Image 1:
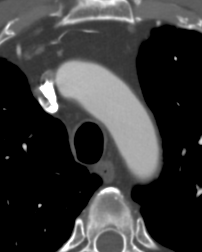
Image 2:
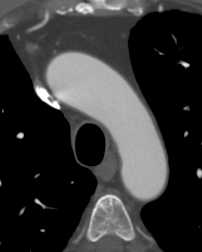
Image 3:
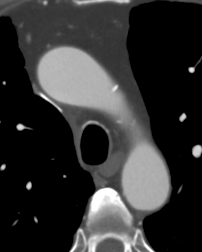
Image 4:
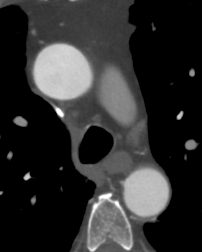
Consecutive axial CT images running from head to feet.
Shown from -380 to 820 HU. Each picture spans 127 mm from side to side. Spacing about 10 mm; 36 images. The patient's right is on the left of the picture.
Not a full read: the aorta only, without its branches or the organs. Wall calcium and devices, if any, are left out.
Images 1 to 4: ascending aorta, aortic arch and descending thoracic aorta.
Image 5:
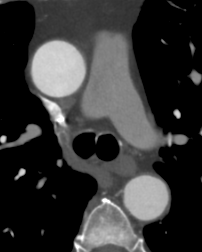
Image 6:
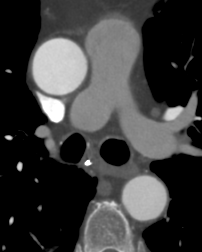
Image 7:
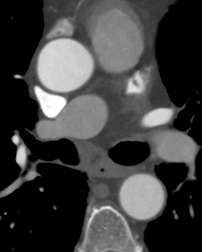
Images 5 to 7: ascending aorta and descending thoracic aorta.
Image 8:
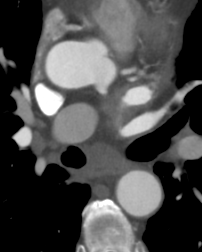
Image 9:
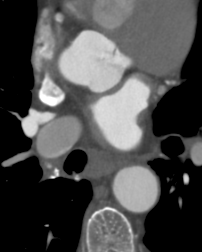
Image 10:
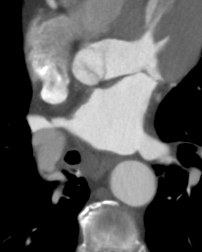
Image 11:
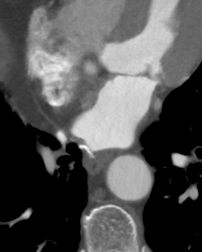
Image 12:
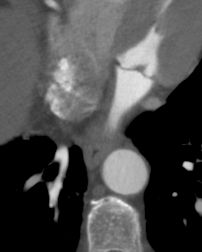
Images 8 to 12: ascending aorta and descending thoracic aorta.
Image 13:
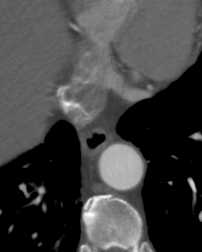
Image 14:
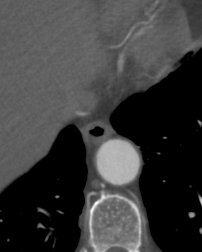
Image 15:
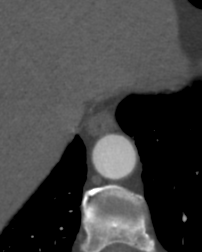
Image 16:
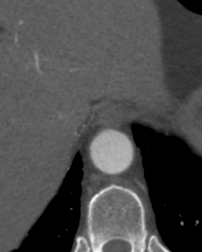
Images 13-16 pass through the descending thoracic aorta.
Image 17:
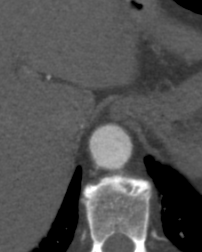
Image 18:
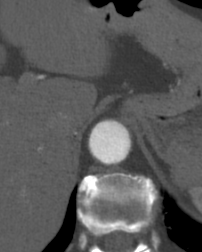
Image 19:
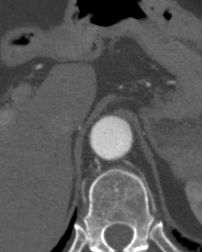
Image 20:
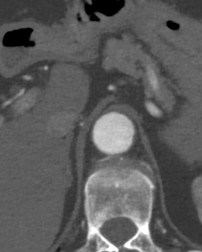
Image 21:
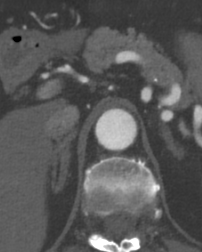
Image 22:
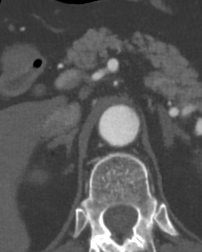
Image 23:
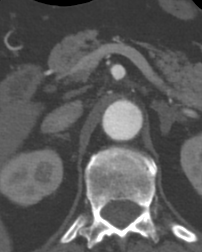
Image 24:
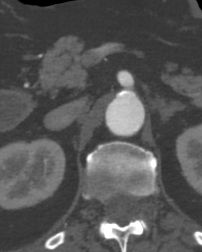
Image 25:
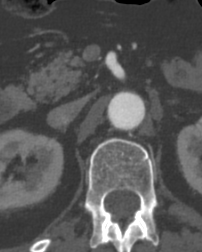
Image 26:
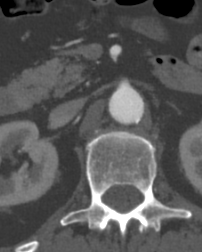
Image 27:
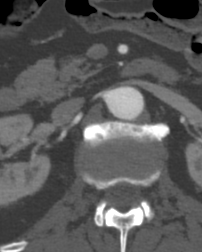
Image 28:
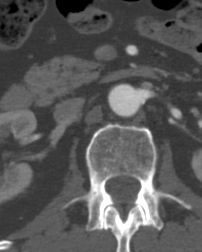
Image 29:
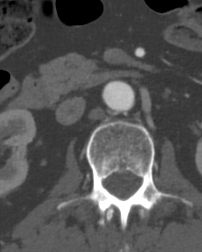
Images 27-29 pass through the abdominal aorta.
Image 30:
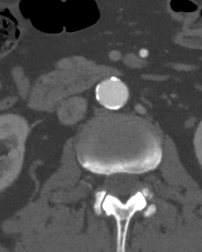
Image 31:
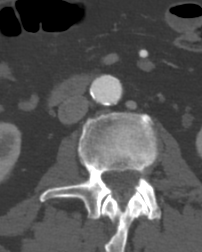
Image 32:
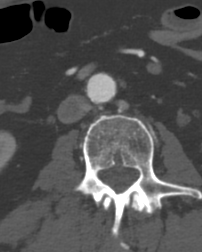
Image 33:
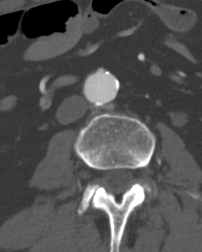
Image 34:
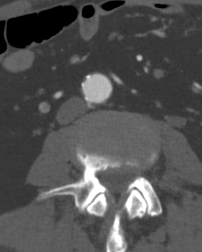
Images 30 to 34: abdominal aorta.
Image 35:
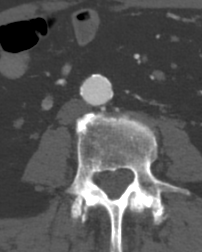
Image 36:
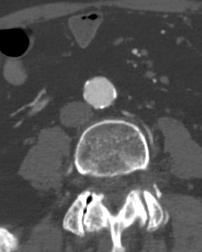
Images 35 to 36: abdominal aorta and aortic bifurcation.
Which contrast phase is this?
This is an arterial-phase CT angiogram. The aortic blood measures about 490 HU.
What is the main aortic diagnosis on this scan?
No aneurysm or dissection; normal aorta or age-related change in a patient over 70.